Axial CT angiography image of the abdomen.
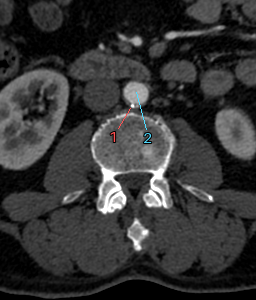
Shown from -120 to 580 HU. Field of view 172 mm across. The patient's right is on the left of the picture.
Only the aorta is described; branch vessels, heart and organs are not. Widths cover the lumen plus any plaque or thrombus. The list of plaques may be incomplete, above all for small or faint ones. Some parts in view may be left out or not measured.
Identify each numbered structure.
1. Wall calcification in the abdominal aorta.
2. Contrast-filled lumen of the abdominal aorta.
No aneurysm, dissection or stenosis here. Atherosclerosis, with calcified plaque.